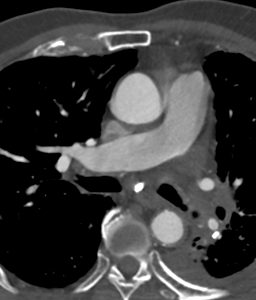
CT angiography of the chest, axial slice.
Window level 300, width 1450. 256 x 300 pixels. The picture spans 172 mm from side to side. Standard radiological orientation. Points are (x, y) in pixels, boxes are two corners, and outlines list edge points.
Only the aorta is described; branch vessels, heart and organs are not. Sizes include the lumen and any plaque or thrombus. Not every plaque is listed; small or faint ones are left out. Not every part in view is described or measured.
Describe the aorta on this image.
Ascending aorta: (112, 73)-(160, 123)
- finding: no aneurysm, dissection or stenosis
- size: measuring 34 by 33 mm
Descending aorta: (152, 210)-(182, 245)
- finding: not aneurysmal, dissected or narrowed
- size: measuring 23 by 20 mm